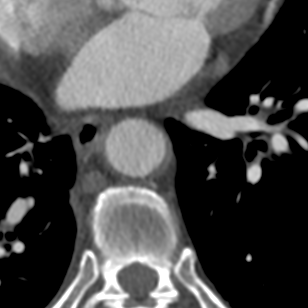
Axial CT angiography image of the chest.
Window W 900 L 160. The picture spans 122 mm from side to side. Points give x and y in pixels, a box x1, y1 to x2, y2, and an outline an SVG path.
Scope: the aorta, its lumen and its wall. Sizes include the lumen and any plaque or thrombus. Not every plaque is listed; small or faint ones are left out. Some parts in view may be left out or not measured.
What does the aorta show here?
Descending aorta x1=108 y1=123 x2=163 y2=173: single lumen, without aneurysm or stenosis, 22 x 20 mm.